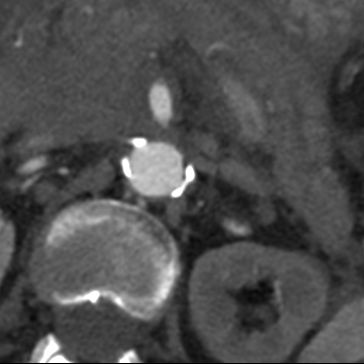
CT angiography of the abdomen, axial slice.
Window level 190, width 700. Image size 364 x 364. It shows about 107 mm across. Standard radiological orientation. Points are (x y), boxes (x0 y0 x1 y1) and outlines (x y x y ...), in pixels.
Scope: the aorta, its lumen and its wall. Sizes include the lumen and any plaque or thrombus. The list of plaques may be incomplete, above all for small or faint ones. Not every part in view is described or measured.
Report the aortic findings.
Abdominal aorta (119 138 193 196): no aneurysm, dissection or stenosis, about 16 mm wide, cut at a slant. Lumen: (158 170), about 340 HU. Wall calcification: (127 171), on the right side; (139 142), along the right anterior wall; (190 173), on the left posterior side.